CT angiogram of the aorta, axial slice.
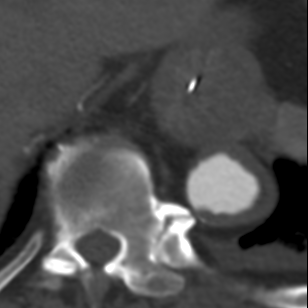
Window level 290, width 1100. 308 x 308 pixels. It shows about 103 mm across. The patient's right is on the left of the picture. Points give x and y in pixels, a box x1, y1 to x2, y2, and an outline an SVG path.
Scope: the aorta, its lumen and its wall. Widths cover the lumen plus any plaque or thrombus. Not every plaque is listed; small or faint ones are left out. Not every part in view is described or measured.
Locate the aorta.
x1=188 y1=147 x2=273 y2=223.
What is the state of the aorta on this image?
Single lumen, without aneurysm or stenosis.
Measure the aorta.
Diameter about 27 mm.
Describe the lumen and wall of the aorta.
Patent lumen: outline M216 155H225L235 161L255 179L257 191L247 207L237 211H212L190 203V173Z. Non-calcified plaque or thrombus: (x=263, y=200), along the left wall, near 30 HU.